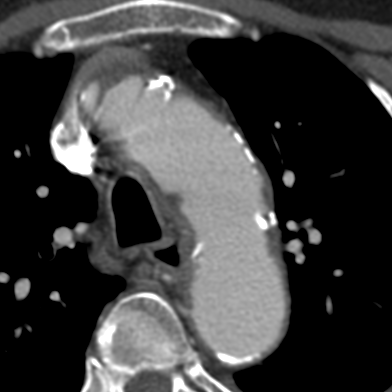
Transverse CT angiography image through the upper chest.
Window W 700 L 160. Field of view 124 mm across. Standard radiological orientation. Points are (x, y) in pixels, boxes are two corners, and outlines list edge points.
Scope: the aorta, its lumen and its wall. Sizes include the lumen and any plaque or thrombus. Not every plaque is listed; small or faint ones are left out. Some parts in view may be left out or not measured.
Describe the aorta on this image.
Aortic arch outline (154, 74) (165, 74) (182, 95) (242, 138) (261, 176) (261, 200) (276, 219) (274, 262) (284, 293) (284, 317) (278, 338) (252, 362) (227, 364) (203, 338) (192, 291) (196, 231) (179, 197) (133, 160) (122, 142) (80, 103) (88, 85) (110, 89) (129, 76): no aneurysm, dissection or stenosis, cut lengthwise, about 27 mm wide. Contrast-filled lumen: about 260 HU. Non-calcified plaque or thrombus: (271, 239). Calcified plaque: (158, 83); (196, 251); (223, 357); (237, 136); (250, 157); (262, 223).